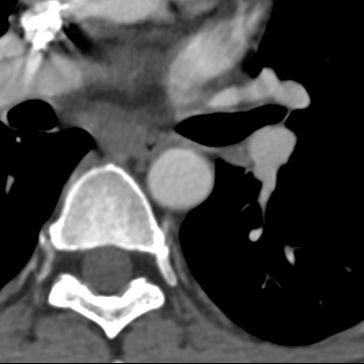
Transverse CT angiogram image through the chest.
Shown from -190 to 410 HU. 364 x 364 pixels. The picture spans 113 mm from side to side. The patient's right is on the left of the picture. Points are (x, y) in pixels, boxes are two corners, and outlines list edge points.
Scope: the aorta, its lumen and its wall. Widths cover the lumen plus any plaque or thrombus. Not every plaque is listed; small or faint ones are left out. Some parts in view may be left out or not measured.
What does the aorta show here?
Descending thoracic aorta outline (170, 149) (190, 149) (207, 166) (209, 184) (198, 200) (166, 204) (152, 192) (150, 171): unremarkable, 19 x 18 mm. Lumen: near 220 HU.